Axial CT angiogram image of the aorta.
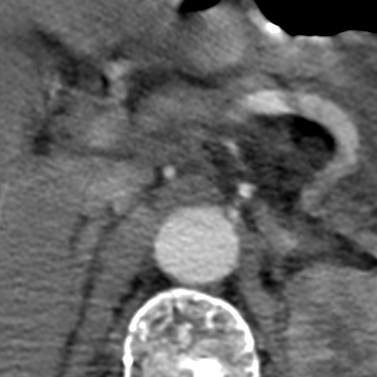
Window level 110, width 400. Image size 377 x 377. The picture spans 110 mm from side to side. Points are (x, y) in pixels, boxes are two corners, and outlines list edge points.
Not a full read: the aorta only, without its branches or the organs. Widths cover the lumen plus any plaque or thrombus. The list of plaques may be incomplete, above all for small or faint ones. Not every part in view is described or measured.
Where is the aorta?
(155, 206)-(239, 283).
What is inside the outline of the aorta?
Lumen: about 210 HU.
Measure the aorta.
25 x 23 mm.
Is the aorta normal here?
No aneurysm, dissection or stenosis.